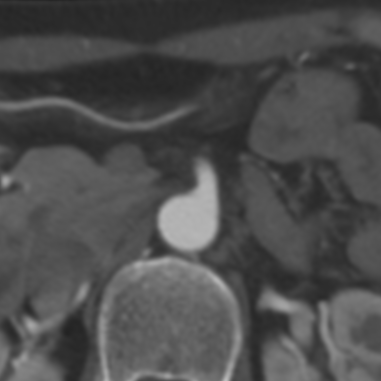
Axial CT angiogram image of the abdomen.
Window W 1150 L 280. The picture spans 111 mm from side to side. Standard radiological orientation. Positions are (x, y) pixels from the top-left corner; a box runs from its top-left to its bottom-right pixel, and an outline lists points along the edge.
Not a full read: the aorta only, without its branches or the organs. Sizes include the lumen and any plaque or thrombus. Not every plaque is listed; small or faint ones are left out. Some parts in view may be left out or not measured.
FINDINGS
Abdominal aorta outline (197, 184) (212, 184) (217, 190) (217, 230) (205, 247) (184, 252) (162, 237) (158, 214) (169, 198) (189, 193): normal, 21 x 17 mm.
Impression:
Normal aorta here.